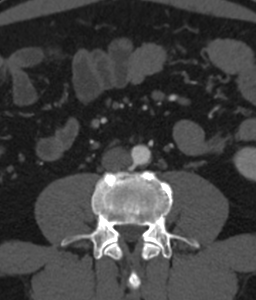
Axial CT angiogram image of the abdomen.
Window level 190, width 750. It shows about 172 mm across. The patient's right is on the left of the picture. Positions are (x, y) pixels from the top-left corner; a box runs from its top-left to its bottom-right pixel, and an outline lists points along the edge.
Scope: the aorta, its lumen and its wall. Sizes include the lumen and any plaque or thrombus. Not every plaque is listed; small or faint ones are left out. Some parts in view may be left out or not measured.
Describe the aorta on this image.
Abdominal aorta outline (135, 147) (144, 147) (149, 152) (149, 156) (144, 162) (136, 163) (134, 161) (132, 151): unremarkable, diameter about 12 mm.